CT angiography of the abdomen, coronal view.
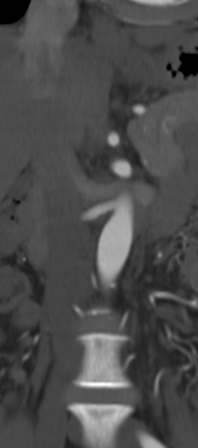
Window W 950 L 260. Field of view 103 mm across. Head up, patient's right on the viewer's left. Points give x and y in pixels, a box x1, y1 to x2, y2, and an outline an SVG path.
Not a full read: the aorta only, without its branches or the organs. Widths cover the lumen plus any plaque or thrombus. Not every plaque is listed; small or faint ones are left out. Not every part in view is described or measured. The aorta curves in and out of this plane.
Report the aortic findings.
Abdominal aorta x1=97 y1=197 x2=132 y2=293: no aneurysm, dissection or stenosis, only partly in this plane. Non-calcified wall material: outline M113 280L118 281L114 292L103 293L101 288L105 285L112 286Z, near 80 HU.